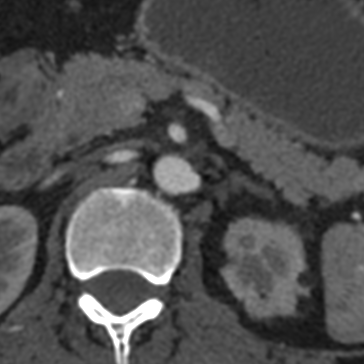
Transverse CT angiography image through the abdomen.
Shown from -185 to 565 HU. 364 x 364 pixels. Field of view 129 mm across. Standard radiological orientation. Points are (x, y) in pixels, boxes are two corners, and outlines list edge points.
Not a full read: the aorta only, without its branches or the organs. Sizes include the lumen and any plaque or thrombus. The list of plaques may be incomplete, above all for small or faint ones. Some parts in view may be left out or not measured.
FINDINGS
Abdominal aorta outline (166, 159) (185, 163) (195, 177) (195, 184) (187, 190) (166, 188) (156, 177) (158, 165): unremarkable, short axis about 11 mm (oblique cut).
IMPRESSION
Normal aorta here.